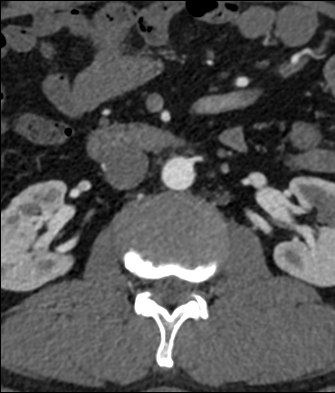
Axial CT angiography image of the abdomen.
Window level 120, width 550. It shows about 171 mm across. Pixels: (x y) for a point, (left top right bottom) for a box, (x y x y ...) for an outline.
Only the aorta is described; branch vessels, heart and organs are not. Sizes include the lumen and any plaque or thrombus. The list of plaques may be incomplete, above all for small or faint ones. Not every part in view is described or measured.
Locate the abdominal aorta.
Outline (173 159 189 160 192 163 192 181 185 188 172 188 162 178 165 165).
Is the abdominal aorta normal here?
Single lumen, without aneurysm or stenosis.
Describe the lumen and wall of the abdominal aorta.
Lumen: about 280 HU.
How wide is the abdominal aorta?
Measuring 17 by 16 mm.